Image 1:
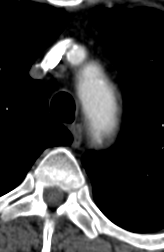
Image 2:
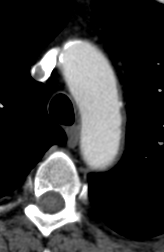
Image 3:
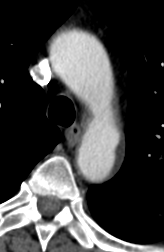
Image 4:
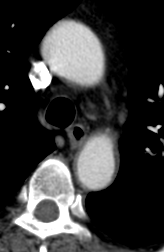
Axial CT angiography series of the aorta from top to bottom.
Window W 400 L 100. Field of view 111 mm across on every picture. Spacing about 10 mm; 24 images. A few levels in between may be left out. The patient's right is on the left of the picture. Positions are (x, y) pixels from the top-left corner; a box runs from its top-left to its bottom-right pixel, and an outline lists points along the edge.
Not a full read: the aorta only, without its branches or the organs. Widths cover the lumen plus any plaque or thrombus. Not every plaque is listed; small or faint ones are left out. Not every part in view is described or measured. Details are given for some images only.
Image 2. Aortic arch outline (69, 40) (86, 41) (95, 46) (108, 61) (123, 89) (125, 105) (125, 150) (119, 163) (108, 172) (98, 172) (92, 169) (85, 163) (82, 156) (80, 147) (81, 115) (61, 70) (56, 66) (57, 49): not aneurysmal, dissected or narrowed, cut lengthwise, about 33 mm wide. Non-calcified plaque or thrombus: (118, 159); (120, 90).
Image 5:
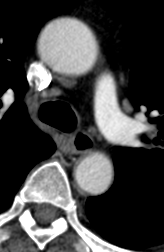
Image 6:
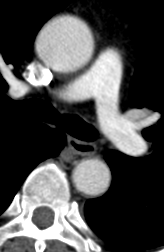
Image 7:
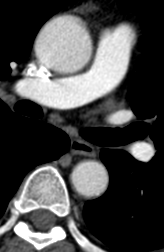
Image 5. Ascending aorta outline (60, 18) (74, 18) (82, 22) (90, 29) (95, 38) (98, 46) (97, 57) (92, 66) (84, 73) (78, 75) (61, 74) (41, 61) (38, 52) (38, 40) (41, 32) (50, 22): mildly dilated, measuring 42 by 38 mm. Descending aorta outline (84, 152) (102, 152) (109, 157) (113, 165) (113, 176) (110, 187) (103, 194) (88, 194) (79, 190) (71, 177) (71, 163) (73, 159): single lumen, without aneurysm or stenosis, about 30 mm across. Non-calcified plaque or thrombus: (74, 165), on the right anterior side.
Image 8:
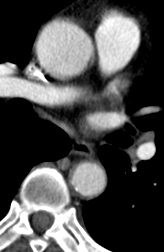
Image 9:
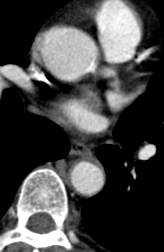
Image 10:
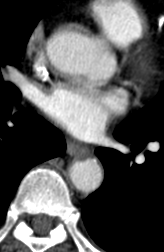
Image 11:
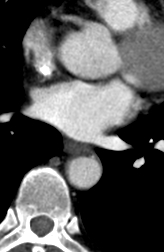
Image 9. Proximal ascending aorta outline (61, 26) (73, 27) (81, 30) (95, 43) (98, 48) (98, 58) (96, 69) (93, 72) (87, 72) (73, 79) (61, 80) (42, 62) (35, 59) (33, 55) (33, 46) (36, 38) (53, 27): slightly wide (borderline), with no dissection or stenosis, short axis about 35 mm (oblique cut). Descending aorta outline (79, 157) (92, 158) (101, 163) (105, 169) (104, 183) (101, 189) (92, 196) (81, 196) (77, 194) (67, 183) (67, 173) (73, 161): no aneurysm, dissection or stenosis, diameter about 27 mm. Lumen: (81, 176).
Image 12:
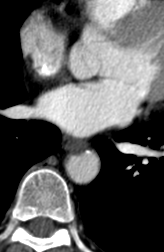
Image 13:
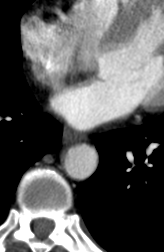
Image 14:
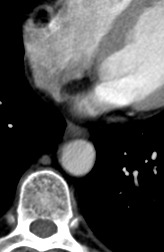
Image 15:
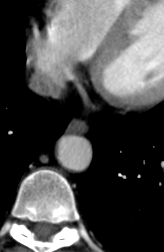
Image 14. Descending aorta outline (74, 136) (89, 137) (96, 144) (96, 158) (90, 169) (82, 174) (70, 172) (63, 166) (59, 156) (61, 146): no aneurysm, dissection or stenosis, measuring 27 by 25 mm. Non-calcified plaque or thrombus: (88, 139), along the anterior wall.
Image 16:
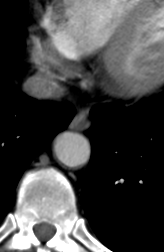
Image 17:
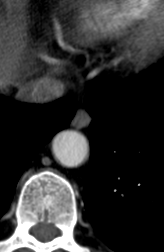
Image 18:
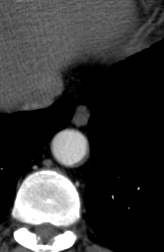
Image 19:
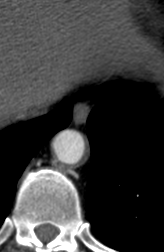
Image 19. Descending aorta outline (68, 127) (76, 127) (84, 131) (89, 138) (90, 149) (87, 158) (80, 164) (73, 167) (62, 167) (50, 156) (48, 145) (60, 131): no aneurysm, dissection or stenosis, measuring 30 by 26 mm. Lumen: (69, 146). Non-calcified plaque or thrombus: (51, 152), on the right side; (87, 146), along the left wall.
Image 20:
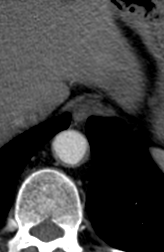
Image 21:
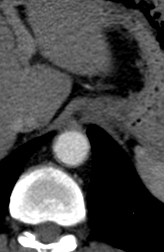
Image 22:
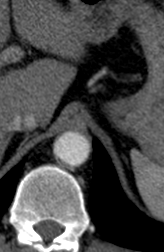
Image 22. Aorta outline (70, 128) (83, 130) (88, 134) (92, 142) (90, 155) (84, 162) (76, 166) (63, 164) (58, 160) (54, 153) (56, 139) (62, 132): single lumen, without aneurysm or stenosis, measuring 27 by 25 mm. Non-calcified plaque or thrombus: (82, 132), along the left anterior wall.
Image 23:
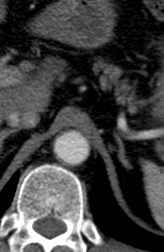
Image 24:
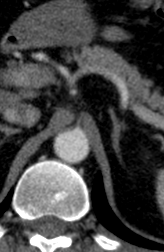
Image 23. Aorta outline (68, 127) (81, 129) (86, 133) (90, 141) (88, 154) (78, 163) (63, 162) (54, 150) (56, 136) (60, 131): no aneurysm, dissection or stenosis, diameter about 25 mm. Non-calcified plaque or thrombus: (83, 133), on the left anterior side.
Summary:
Mild dilatation of the ascending aorta, aortic arch and descending aorta, seen from images 3 to 7. No dissection or stenosis on these images. Atherosclerosis, with calcified plaque and non-calcified plaque or thrombus.